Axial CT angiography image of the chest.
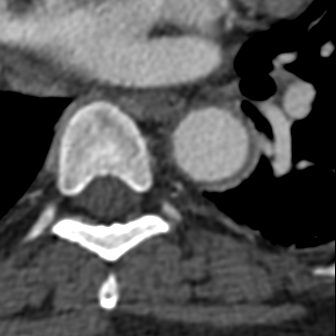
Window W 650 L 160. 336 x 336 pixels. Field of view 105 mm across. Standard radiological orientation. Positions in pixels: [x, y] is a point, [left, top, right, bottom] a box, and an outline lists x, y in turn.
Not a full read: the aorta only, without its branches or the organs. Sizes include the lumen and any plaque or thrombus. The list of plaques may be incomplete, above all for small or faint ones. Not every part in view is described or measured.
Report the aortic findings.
Descending aorta: [174, 108, 247, 180]
- finding: no aneurysm, dissection or stenosis
- size: about 23 mm across